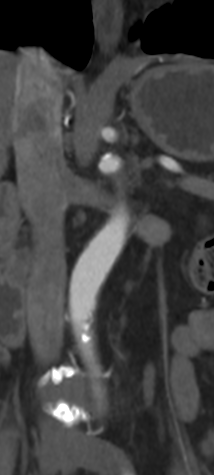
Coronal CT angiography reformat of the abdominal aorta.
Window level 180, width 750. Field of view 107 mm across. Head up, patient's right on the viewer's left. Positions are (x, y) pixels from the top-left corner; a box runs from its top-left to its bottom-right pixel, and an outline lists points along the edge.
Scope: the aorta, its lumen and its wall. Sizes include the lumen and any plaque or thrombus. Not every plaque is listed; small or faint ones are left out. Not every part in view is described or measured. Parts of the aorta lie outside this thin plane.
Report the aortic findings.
Abdominal aorta: outline (116, 217) (124, 218) (121, 246) (97, 287) (92, 307) (93, 321) (88, 330) (93, 338) (87, 343) (89, 346) (83, 346) (79, 341) (72, 318) (70, 301) (72, 276) (82, 255) (99, 233)
- finding: no aneurysm, dissection or stenosis
- size: up to about 14 mm wide on this picture
- wall calcification: (85, 338)